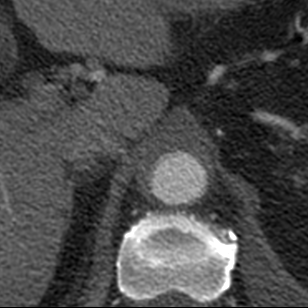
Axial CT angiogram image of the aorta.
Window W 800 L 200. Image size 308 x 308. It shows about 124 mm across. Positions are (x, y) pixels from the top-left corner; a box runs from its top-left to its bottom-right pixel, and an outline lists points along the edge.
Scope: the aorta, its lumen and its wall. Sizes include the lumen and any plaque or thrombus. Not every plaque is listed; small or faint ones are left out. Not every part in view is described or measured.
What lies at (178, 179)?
True lumen of the aorta.
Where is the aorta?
(139, 134)-(212, 206).
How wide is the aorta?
Measuring 30 by 29 mm.
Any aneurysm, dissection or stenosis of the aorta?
Dissection, with two lumens.
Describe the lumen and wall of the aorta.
True lumen: outline (177, 152) (190, 155) (204, 169) (206, 184) (199, 196) (186, 203) (166, 203) (152, 191) (153, 173) (162, 157) (167, 159) (168, 154), on the posterior side. False lumen: (169, 146), along the anterior wall, about 50 HU.